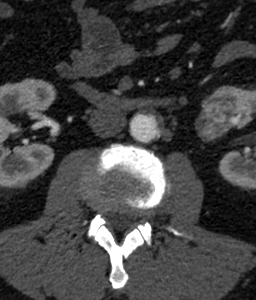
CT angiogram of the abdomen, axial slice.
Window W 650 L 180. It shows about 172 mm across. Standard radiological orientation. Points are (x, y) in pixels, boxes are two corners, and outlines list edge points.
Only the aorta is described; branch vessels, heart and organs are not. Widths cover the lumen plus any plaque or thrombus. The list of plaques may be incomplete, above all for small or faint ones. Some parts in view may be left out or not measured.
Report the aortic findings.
Abdominal aorta (131, 110)-(163, 142): not aneurysmal, dissected or narrowed, 23 x 22 mm. Contrast-filled lumen: outline (138, 114) (148, 117) (153, 116) (156, 123) (155, 128) (158, 134) (155, 134) (146, 142) (137, 139) (131, 132) (131, 122). Non-calcified wall material: outline (140, 110) (154, 111) (161, 117) (163, 122) (163, 132) (161, 135) (156, 128) (157, 123) (153, 115) (148, 116) (138, 113) (133, 116) (135, 112), along the left anterior wall.